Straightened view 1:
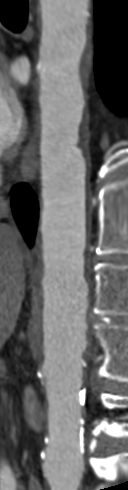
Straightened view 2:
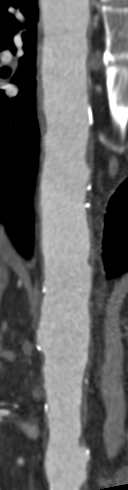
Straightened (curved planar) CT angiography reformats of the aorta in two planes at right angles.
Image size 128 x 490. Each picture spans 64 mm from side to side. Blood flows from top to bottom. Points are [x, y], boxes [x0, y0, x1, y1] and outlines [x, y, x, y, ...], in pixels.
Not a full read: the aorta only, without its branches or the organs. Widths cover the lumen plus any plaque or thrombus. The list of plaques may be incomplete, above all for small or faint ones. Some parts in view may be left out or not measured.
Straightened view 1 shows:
Aorta from the descending thoracic part to the abdominal part [31, 0, 92, 489]: not aneurysmal, dissected or narrowed, up to about 27 mm wide on this picture. Non-calcified wall material: [36, 143]; [39, 189]; [84, 141]. Wall calcification: [42, 455]; [46, 441]; [81, 436]; [82, 393].
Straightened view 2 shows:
Aorta from the descending thoracic part to the abdominal part [35, 0, 93, 489]: single lumen, without aneurysm or stenosis, greatest width here about 26 mm. Non-calcified wall material: [39, 97]; [40, 41]. Wall calcification: [44, 289]; [46, 406]; [89, 112].
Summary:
No aneurysm, dissection or stenosis here. Atherosclerosis, with calcified plaque and non-calcified plaque or thrombus.